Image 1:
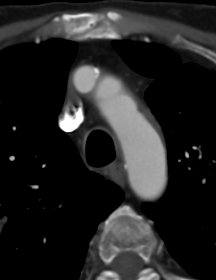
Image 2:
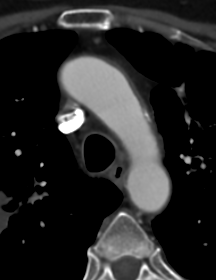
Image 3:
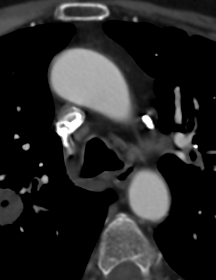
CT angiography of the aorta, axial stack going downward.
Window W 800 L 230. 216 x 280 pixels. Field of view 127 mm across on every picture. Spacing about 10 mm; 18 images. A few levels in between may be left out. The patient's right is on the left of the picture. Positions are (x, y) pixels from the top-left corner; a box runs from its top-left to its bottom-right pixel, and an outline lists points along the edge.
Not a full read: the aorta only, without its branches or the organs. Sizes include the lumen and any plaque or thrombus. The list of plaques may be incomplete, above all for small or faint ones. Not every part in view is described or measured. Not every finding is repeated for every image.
Image 2. Aortic arch outline (80, 57) (97, 58) (116, 68) (125, 78) (139, 105) (149, 114) (148, 125) (156, 142) (157, 163) (169, 184) (165, 202) (155, 211) (145, 211) (131, 198) (127, 179) (132, 160) (123, 141) (63, 85) (63, 67): not aneurysmal, dissected or narrowed, seen along its length, about 28 mm in width.
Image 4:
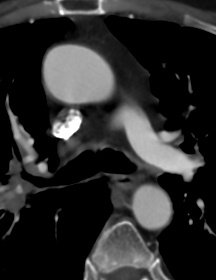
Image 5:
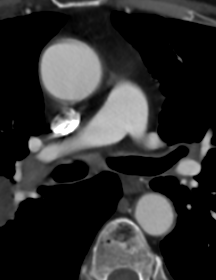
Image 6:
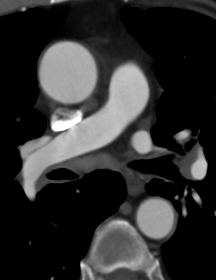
Image 4. Ascending aorta (43, 45)-(113, 103): single lumen, without dissection or stenosis; this cut does not show the true width, short axis about 34 mm (oblique cut). Descending aorta (132, 185)-(170, 228): not aneurysmal, dissected or narrowed, 26 x 22 mm.
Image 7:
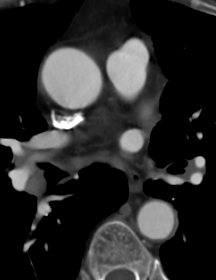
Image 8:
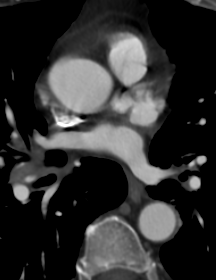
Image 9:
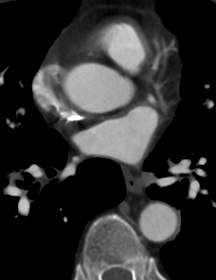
Image 8. Proximal ascending aorta (49, 58)-(111, 111): not aneurysmal, dissected or narrowed, diameter about 34 mm. Descending aorta (140, 203)-(174, 240): no aneurysm, dissection or stenosis, diameter about 22 mm.
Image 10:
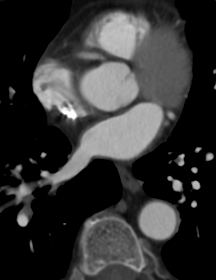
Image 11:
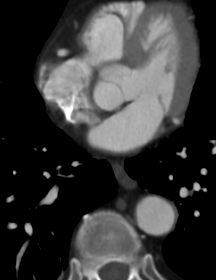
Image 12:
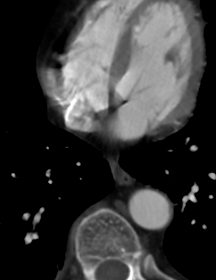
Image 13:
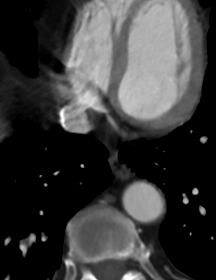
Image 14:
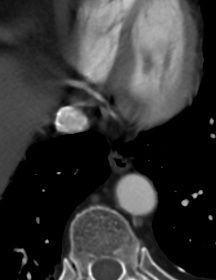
Image 14. Descending aorta (117, 175)-(155, 214): not aneurysmal, dissected or narrowed, measuring 25 by 21 mm.
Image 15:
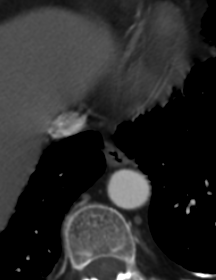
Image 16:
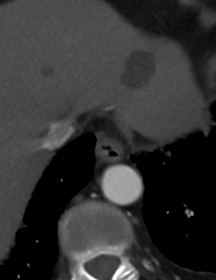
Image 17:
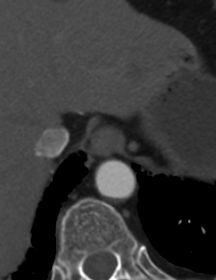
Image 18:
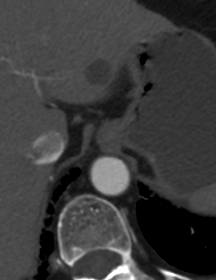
Image 17. Aorta (97, 160)-(133, 197): no aneurysm, dissection or stenosis, diameter about 22 mm.
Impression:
Borderline calibre of the ascending aorta, seen from images 5 to 7. No dissection or stenosis on these images. Atherosclerosis, with calcified plaque.